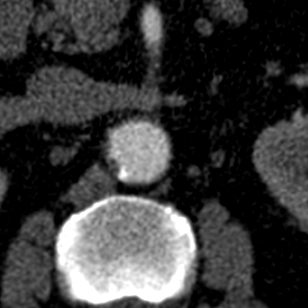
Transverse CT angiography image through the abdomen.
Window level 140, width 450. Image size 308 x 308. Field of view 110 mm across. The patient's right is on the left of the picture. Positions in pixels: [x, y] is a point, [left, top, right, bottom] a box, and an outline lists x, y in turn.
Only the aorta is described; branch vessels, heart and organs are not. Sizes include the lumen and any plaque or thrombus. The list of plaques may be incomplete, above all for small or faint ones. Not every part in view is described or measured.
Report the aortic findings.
[{"segment": "abdominal aorta", "location": "[111, 122, 168, 181]", "finding": "not aneurysmal, dissected or narrowed", "size": "measuring 22 by 21 mm", "patent lumen": "near 220 HU", "wall calcification": "[123, 173], on the right posterior side"}]